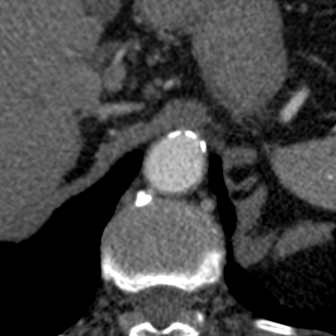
Transverse CT angiography image through the aorta.
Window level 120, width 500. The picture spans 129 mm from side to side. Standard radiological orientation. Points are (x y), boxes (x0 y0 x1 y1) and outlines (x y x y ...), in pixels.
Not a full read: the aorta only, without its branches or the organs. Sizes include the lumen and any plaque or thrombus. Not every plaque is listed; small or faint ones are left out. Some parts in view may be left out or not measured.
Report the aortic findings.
Aorta (147 130 205 191): no aneurysm, dissection or stenosis, about 21 mm wide, cut at a slant. Wall calcification: (203 145), on the left anterior side.